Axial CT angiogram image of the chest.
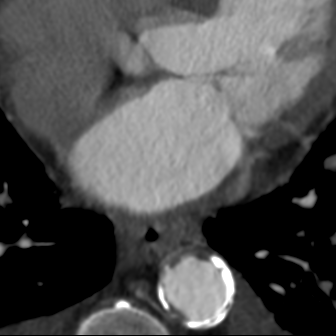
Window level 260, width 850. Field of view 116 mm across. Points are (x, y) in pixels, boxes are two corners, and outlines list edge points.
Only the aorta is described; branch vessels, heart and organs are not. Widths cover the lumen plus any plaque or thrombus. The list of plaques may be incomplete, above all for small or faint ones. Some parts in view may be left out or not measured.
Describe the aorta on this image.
Descending thoracic aorta (158, 247)-(234, 327): stenosis, about 28 mm across. Patent lumen: (192, 294), taking 40% of the vessel's area. Non-calcified plaque or thrombus: (178, 314), on the right posterior side; outline (185, 247) (206, 248) (210, 254) (206, 261) (191, 253) (185, 253) (179, 261) (167, 260) (170, 254), along the anterior wall. Wall calcification: (161, 295), on the right side; (226, 274), along the left wall.